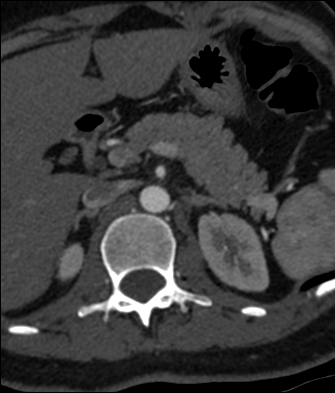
Axial CT angiography image of the abdomen.
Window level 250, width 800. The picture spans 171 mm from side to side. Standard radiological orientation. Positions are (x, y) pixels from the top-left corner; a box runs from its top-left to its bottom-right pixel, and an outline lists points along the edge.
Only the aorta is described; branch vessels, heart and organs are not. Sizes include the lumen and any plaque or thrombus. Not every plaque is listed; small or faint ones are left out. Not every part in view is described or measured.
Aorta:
Abdominal aorta outline (150, 187) (157, 187) (167, 196) (167, 203) (160, 210) (149, 210) (143, 205) (141, 194): normal, 14 x 12 mm.
Summary:
Normal aorta here.